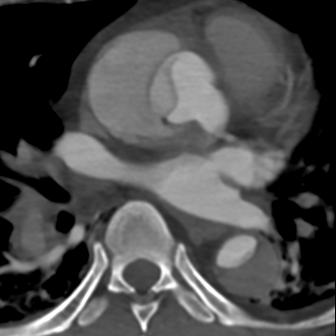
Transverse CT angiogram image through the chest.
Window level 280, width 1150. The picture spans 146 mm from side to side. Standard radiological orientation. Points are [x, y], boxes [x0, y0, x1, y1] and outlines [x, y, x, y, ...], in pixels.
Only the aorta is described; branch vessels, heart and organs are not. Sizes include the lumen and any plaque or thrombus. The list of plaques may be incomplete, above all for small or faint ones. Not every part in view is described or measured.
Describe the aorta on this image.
[{"segment": "proximal ascending aorta", "location": "[89, 34, 227, 134]", "finding": "dissection, with two lumens", "size": "about 44 mm wide, cut at a slant", "true lumen": "[183, 88], along the left wall", "false lumen": "outline [132, 34, 148, 34, 151, 37, 154, 34, 170, 35, 178, 42, 178, 46, 163, 54, 162, 59, 153, 61, 153, 68, 145, 74, 145, 100, 135, 106, 139, 108, 139, 113, 127, 131, 114, 133, 95, 114, 89, 97, 89, 80, 95, 66, 106, 52, 126, 35], along the right wall, near 260 HU"},
{"segment": "descending aorta", "location": "[217, 236, 279, 295]", "finding": "dissected, with a true and a false lumen", "size": "28 x 24 mm", "true lumen": "outline [236, 236, 253, 237, 256, 240, 253, 252, 241, 264, 223, 267, 217, 262, 217, 255, 223, 245], along the right anterior wall", "false lumen": "outline [266, 243, 271, 243, 278, 251, 278, 279, 258, 295, 245, 295, 233, 286, 231, 278, 237, 270, 252, 263, 256, 253], on the left posterior side, about 110 HU"}]
The ascending aorta is involved: Stanford type A.